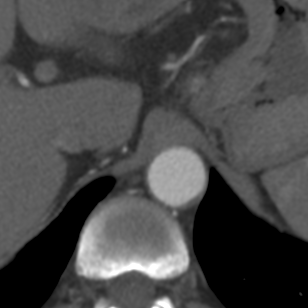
Axial CT angiography image of the aorta.
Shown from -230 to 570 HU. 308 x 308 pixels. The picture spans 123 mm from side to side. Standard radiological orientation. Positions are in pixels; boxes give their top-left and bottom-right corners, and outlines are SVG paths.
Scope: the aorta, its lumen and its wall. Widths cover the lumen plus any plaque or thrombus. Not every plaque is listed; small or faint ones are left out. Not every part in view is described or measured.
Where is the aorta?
Outline M172 147L189 149L199 157L204 169L203 189L186 206H172L160 200L148 183V169L153 159Z.
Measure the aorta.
About 23 mm across.
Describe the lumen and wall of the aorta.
Patent lumen: near 290 HU.
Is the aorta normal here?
Not aneurysmal, dissected or narrowed.